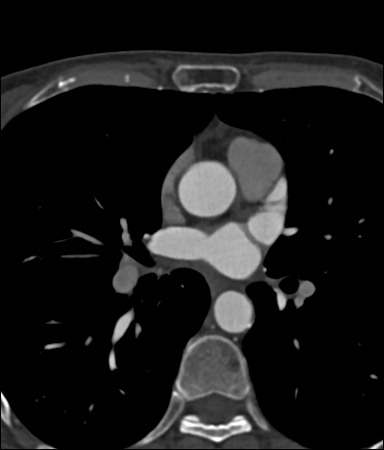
CT angiogram of the chest, axial slice.
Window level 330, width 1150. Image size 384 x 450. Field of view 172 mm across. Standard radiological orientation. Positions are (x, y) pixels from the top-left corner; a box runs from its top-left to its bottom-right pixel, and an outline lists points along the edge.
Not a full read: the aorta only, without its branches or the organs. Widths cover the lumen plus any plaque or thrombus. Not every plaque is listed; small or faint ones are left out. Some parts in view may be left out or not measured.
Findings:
Descending aorta (216, 293)-(251, 330): single lumen, without aneurysm or stenosis, 19 x 16 mm. Calcified plaque: (248, 325), on the left posterior side.
Summary:
No aneurysm, dissection or stenosis here. Aortic wall calcification.